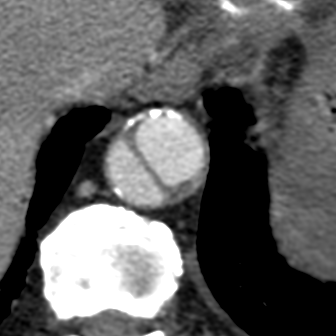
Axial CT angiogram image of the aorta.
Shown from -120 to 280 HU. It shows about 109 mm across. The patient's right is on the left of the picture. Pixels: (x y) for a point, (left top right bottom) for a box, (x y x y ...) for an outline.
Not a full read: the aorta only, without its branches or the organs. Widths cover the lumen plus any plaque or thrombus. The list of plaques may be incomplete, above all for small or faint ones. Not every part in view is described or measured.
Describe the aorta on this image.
Aorta (108 108 204 204): dissection, with two lumens, 33 x 31 mm. True lumen: (131 178), along the right posterior wall. False lumen: outline (144 116 172 118 179 125 185 121 196 131 204 162 196 175 174 186 162 181 135 140), on the left anterior side, about 190 HU. Non-calcified wall material: (129 138), on the right anterior side; (179 191), on the left posterior side. Calcified plaque: (118 191), along the right posterior wall; (154 113), along the anterior wall.